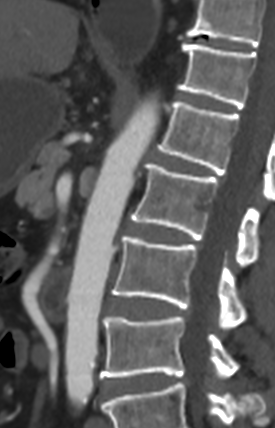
CT angiography of the abdomen, sagittal view.
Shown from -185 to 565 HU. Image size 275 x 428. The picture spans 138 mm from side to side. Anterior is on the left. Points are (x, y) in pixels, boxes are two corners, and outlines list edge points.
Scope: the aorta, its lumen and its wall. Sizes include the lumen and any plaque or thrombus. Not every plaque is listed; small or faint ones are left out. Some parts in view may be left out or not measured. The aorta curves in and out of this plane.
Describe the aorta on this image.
Abdominal aorta outline (144, 108) (151, 108) (154, 123) (131, 168) (130, 186) (110, 238) (112, 251) (96, 317) (96, 353) (93, 356) (96, 368) (90, 370) (92, 383) (86, 396) (72, 396) (67, 377) (68, 313) (83, 228) (109, 150): single lumen, without aneurysm or stenosis, cut off-center by this plane.